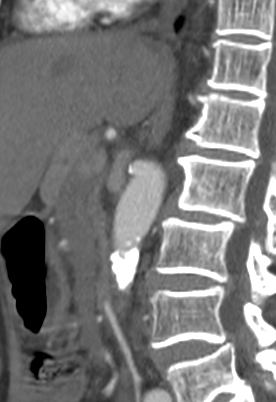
CT angiogram of the abdomen, sagittal view.
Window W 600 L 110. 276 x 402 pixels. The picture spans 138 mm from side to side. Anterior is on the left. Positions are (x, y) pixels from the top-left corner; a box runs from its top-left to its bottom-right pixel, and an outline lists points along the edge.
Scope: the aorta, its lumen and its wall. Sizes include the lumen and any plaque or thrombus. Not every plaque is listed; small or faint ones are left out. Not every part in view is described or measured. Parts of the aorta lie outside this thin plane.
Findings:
Abdominal aorta outline (149, 165) (159, 168) (163, 176) (160, 202) (148, 229) (141, 236) (128, 289) (117, 289) (113, 287) (117, 276) (111, 266) (113, 261) (111, 251) (115, 247) (114, 226) (117, 208) (135, 174): no aneurysm, dissection or stenosis, up to about 18 mm wide on this picture. Patent lumen: outline (149, 165) (159, 168) (163, 176) (160, 202) (146, 232) (141, 237) (136, 237) (136, 244) (122, 255) (115, 246) (114, 229) (119, 201) (135, 174). Calcified plaque: (134, 258).
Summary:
No aneurysm, dissection or stenosis here. Atherosclerosis, with aortic wall calcification.